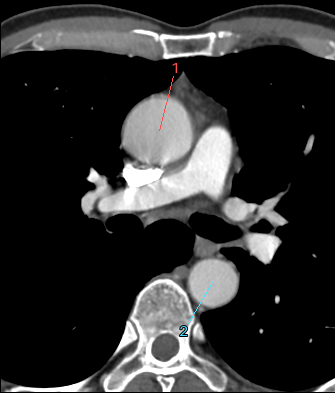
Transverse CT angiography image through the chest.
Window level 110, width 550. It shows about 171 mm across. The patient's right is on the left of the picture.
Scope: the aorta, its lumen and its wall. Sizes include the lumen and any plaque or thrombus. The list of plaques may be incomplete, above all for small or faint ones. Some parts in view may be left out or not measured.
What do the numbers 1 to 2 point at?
1. Lumen of the ascending aorta.
2. Lumen of the descending aorta.
No aneurysm, dissection or stenosis here.